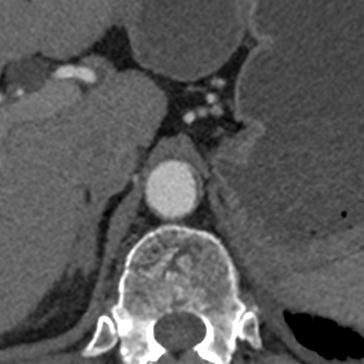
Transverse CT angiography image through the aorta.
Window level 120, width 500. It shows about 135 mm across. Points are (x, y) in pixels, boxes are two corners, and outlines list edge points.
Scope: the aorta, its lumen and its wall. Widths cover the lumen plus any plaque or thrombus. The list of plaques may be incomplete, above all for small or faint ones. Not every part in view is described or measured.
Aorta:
Aorta (146, 161)-(202, 216): single lumen, without aneurysm or stenosis, diameter about 21 mm. Contrast-filled lumen: near 220 HU. Non-calcified plaque or thrombus: (199, 185), along the left wall.
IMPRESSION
No aneurysm, dissection or stenosis here. Atherosclerosis, with non-calcified plaque or thrombus.